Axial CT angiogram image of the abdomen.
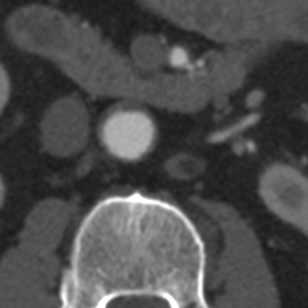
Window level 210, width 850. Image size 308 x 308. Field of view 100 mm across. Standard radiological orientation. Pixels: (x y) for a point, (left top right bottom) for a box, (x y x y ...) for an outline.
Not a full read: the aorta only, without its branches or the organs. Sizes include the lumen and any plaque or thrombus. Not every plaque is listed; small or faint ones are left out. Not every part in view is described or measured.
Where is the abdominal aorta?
(104 114 151 156).
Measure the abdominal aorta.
About 15 mm across.
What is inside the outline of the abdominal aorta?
Contrast-filled lumen: about 360 HU.
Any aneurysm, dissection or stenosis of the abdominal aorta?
Single lumen, without aneurysm or stenosis.